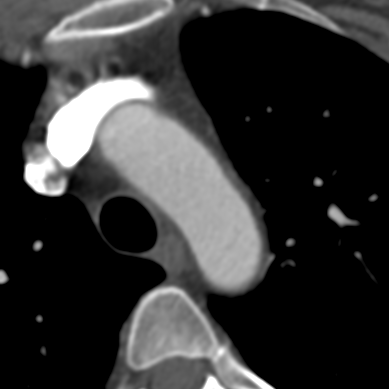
Transverse CT angiogram image through the upper chest.
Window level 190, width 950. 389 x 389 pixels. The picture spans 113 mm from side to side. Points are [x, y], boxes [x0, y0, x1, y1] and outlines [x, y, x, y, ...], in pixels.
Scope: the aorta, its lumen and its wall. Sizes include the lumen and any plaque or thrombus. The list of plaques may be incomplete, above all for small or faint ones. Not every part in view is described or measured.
Aorta:
Aortic arch outline [123, 101, 148, 105, 176, 121, 211, 154, 239, 193, 260, 237, 255, 272, 243, 284, 234, 288, 213, 284, 178, 223, 102, 152, 95, 127, 114, 105]: no aneurysm, dissection or stenosis, seen along its length, about 22 mm in width.
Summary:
No aneurysm, dissection or stenosis here.